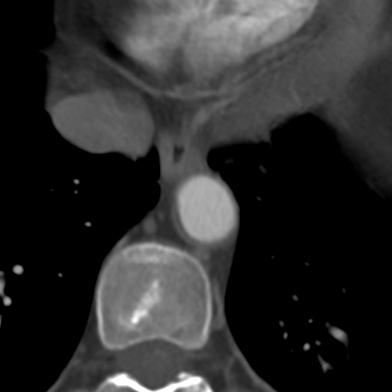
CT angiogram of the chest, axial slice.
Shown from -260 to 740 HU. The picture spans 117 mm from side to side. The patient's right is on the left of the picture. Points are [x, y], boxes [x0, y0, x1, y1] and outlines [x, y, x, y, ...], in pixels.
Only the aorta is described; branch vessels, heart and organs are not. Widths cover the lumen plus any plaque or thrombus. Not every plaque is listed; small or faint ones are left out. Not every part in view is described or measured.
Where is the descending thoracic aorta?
[175, 178, 234, 245].
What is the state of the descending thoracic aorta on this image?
No aneurysm, dissection or stenosis.
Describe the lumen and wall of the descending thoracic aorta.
Patent lumen: outline [194, 178, 217, 183, 230, 200, 232, 224, 222, 236, 198, 238, 186, 229, 179, 195], near 400 HU. Non-calcified plaque or thrombus: outline [177, 216, 198, 241, 223, 236, 226, 241, 220, 245, 191, 243, 177, 229], along the posterior wall.
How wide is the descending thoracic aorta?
Measuring 21 by 18 mm.